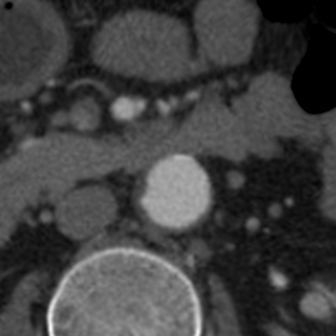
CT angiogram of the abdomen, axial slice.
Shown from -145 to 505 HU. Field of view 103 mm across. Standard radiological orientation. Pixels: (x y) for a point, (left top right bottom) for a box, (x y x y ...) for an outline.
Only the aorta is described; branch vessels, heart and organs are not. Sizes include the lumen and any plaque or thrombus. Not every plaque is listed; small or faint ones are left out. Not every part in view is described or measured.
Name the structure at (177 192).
Patent lumen of the abdominal aorta.
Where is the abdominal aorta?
(139 151 209 227).
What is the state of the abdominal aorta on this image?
Not aneurysmal, dissected or narrowed.
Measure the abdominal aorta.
Diameter about 22 mm.
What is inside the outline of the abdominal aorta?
Patent lumen: about 270 HU. Non-calcified plaque or thrombus: (143 187), on the right side.